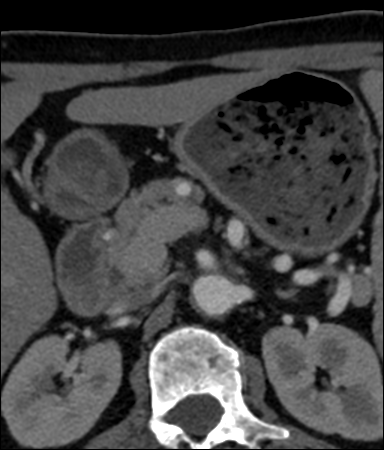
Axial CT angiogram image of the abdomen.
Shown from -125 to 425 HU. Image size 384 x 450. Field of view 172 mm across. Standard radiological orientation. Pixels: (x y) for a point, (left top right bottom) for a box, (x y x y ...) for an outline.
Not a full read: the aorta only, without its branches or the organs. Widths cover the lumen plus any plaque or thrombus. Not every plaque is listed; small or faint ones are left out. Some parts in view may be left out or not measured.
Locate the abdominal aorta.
(189 278 243 320).
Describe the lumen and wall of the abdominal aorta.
Contrast-filled lumen: outline (201 278 225 279 233 287 243 289 243 299 240 302 231 302 223 312 208 312 200 305 194 292 195 285). Non-calcified wall material: outline (189 291 194 293 198 304 209 314 222 314 227 309 230 309 230 312 221 320 205 318 191 304), on the right posterior side.
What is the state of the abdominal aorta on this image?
No aneurysm, dissection or stenosis.
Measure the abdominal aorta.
Measuring 24 by 19 mm.